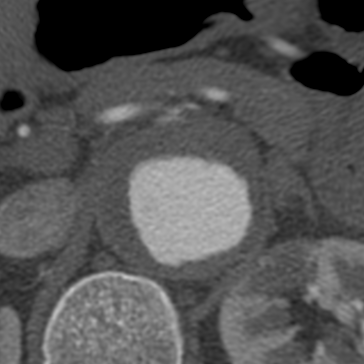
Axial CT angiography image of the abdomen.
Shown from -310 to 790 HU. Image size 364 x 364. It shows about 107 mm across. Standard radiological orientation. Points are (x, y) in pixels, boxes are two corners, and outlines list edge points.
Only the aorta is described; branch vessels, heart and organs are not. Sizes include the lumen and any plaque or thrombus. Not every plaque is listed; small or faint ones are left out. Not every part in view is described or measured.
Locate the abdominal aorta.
(106, 123)-(262, 280).
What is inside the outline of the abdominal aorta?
Contrast-filled lumen: (206, 198). Non-calcified wall material: (187, 142), around most of the circumference.
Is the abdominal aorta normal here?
Aneurysmal dilatation.
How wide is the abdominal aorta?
Diameter about 46 mm.